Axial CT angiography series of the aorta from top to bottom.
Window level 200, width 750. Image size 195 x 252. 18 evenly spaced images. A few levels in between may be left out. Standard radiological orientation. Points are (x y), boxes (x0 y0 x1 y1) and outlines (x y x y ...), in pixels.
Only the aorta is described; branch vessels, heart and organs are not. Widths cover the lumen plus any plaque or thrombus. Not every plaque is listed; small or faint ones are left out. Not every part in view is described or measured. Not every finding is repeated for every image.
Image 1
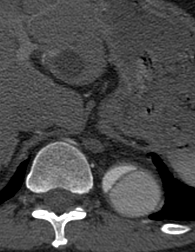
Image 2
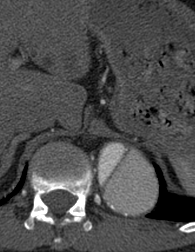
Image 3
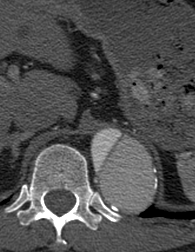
Image 1. Aorta outline (124 164 132 165 137 170 147 173 158 186 158 202 154 208 147 213 139 216 127 216 119 212 114 207 108 194 102 188 102 178 105 176 106 172 114 166): dissection. True lumen: (116 173), on the right anterior side. False lumen: (134 193), on the left posterior side, near 180 HU.
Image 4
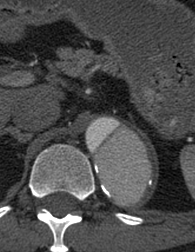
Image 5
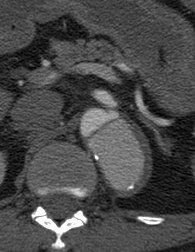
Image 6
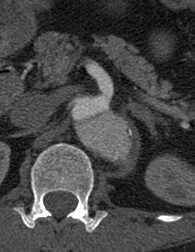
Image 5. Aorta outline (97 94 110 94 117 103 116 110 119 117 129 124 144 157 140 178 136 182 136 187 129 191 115 188 105 177 100 164 87 145 87 138 80 131 84 113 97 106 95 98): dissection. True lumen: (95 120). False lumen: (121 157), near 180 HU. Calcified plaque: (96 157); (130 187).
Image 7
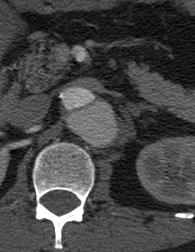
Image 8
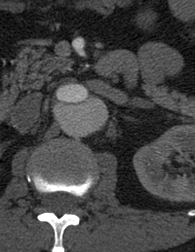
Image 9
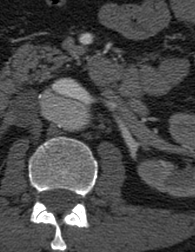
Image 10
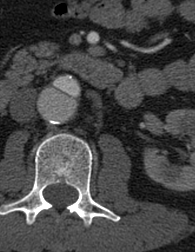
Image 10. Abdominal aorta outline (65 74 74 79 79 86 79 94 75 99 77 105 73 113 60 124 49 124 42 117 38 109 38 100 44 89 51 87 56 78): dissected, with a true and a false lumen. True lumen: (67 86), on the left anterior side. False lumen: (49 105), on the right posterior side, near 190 HU. Calcified plaque: (53 122), along the posterior wall; (70 77), on the anterior side.
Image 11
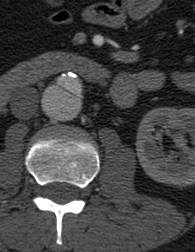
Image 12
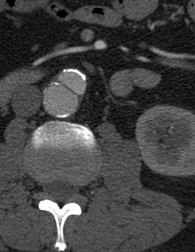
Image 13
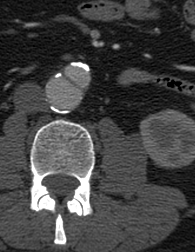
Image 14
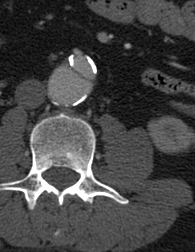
Image 14. Abdominal aorta outline (71 53 76 56 84 54 91 59 94 66 92 86 90 92 77 103 67 107 62 105 58 106 51 103 51 99 48 95 48 82 54 71 65 64 65 57): dissection. True lumen: (80 65), on the left anterior side. False lumen: (63 88), on the right posterior side, about 190 HU. Calcified plaque: (71 61), on the anterior side; (80 100), along the posterior wall; (94 68), on the left anterior side.
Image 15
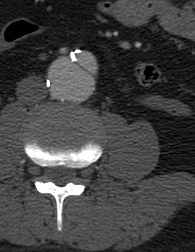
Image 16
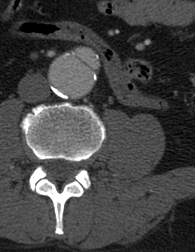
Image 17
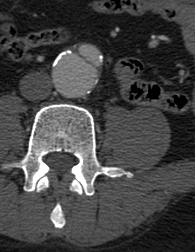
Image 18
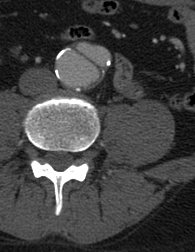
Image 15. Abdominal aorta outline (73 48 79 48 85 52 89 52 93 56 96 62 96 71 93 75 94 89 83 100 62 101 51 95 49 90 45 87 45 80 52 63 60 56 66 55 68 51): dissected, with a true and a false lumen. True lumen: (86 61), on the left anterior side. False lumen: (67 80), near 190 HU. Calcified plaque: (48 83), on the right side; (62 99), on the posterior side; (72 54), along the anterior wall.
Impression:
Dissection of the aorta, seen from images 1 to 18, widest on image 3. Aortic wall calcification.